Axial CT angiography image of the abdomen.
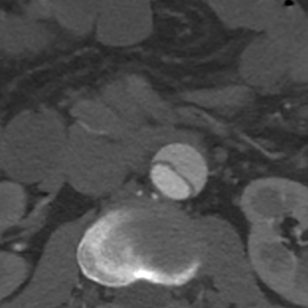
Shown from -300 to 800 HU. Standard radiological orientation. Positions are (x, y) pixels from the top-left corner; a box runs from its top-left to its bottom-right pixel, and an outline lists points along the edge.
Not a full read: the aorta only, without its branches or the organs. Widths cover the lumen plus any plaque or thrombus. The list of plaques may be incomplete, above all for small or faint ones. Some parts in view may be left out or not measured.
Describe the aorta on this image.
Abdominal aorta outline (177, 142) (192, 146) (203, 157) (207, 167) (201, 188) (182, 199) (162, 195) (150, 177) (156, 153): dissected, with a true and a false lumen. True lumen: (170, 183), along the right posterior wall. False lumen: (188, 161), along the left anterior wall, about 270 HU.